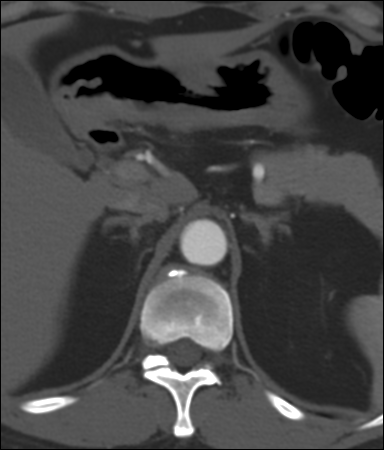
CT angiography of the aorta, axial slice.
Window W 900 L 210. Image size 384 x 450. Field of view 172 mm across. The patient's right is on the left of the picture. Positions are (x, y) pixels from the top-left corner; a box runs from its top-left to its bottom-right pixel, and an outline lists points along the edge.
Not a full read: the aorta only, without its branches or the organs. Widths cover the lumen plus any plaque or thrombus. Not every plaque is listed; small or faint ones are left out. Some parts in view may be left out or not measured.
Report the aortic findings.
Aorta: (180, 219)-(225, 264)
- finding: not aneurysmal, dissected or narrowed
- size: about 21 mm across